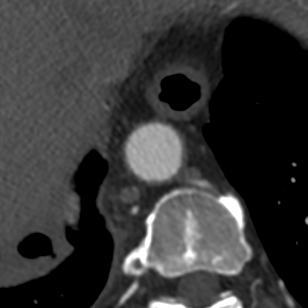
Transverse CT angiography image through the aorta.
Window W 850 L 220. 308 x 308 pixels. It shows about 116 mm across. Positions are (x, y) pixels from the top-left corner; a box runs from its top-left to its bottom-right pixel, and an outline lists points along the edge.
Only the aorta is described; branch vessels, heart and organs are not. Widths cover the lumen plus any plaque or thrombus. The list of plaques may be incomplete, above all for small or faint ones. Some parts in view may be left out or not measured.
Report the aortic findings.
Aorta: (128, 126)-(178, 178)
- finding: single lumen, without aneurysm or stenosis
- size: 21 x 19 mm
- contrast-filled lumen: near 340 HU